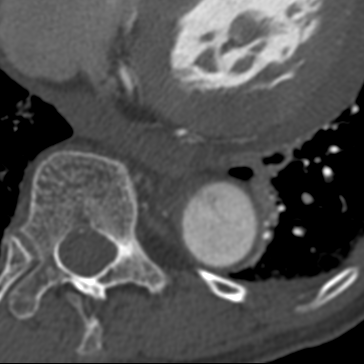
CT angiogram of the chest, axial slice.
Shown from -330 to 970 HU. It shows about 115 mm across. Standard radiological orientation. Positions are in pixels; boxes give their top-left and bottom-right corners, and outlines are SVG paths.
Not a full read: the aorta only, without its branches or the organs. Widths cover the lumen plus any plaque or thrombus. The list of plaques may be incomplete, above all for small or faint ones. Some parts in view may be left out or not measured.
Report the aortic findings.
Descending aorta: x1=179 y1=182 x2=256 y2=268
- finding: not aneurysmal, dissected or narrowed
- size: about 26 mm across